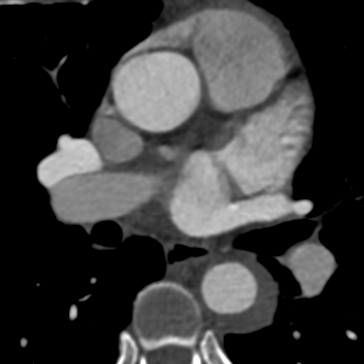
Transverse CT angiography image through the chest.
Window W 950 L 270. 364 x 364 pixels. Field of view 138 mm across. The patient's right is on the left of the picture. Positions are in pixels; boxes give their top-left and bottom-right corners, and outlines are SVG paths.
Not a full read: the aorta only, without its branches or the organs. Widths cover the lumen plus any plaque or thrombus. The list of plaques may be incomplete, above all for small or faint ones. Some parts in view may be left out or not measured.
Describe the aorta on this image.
Ascending aorta: x1=113 y1=52 x2=200 y2=130
- finding: no dissection or stenosis seen; the true width is hard to judge on this cut
- size: about 30 mm wide, cut at a slant
- contrast-filled lumen: about 450 HU
Descending aorta: x1=201 y1=259 x2=274 y2=330
- finding: non-enhancing wall thickening beside the lumen
- size: measuring 29 by 27 mm
- contrast-filled lumen: (x=229, y=288), on the right anterior side, taking 55% of the vessel's area, near 420 HU
- wall thickening: outline M240 259L258 264L273 283V312L263 327L227 329L208 314L209 309L218 314H238L254 304L258 284L254 275L239 262Z, along the left posterior wall